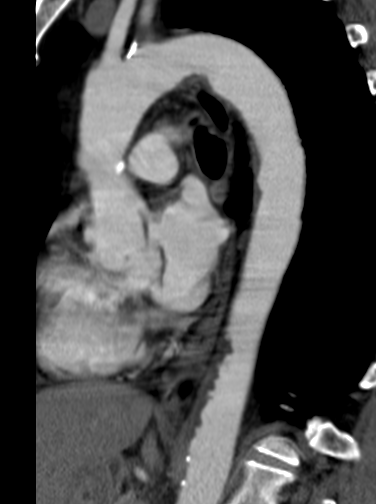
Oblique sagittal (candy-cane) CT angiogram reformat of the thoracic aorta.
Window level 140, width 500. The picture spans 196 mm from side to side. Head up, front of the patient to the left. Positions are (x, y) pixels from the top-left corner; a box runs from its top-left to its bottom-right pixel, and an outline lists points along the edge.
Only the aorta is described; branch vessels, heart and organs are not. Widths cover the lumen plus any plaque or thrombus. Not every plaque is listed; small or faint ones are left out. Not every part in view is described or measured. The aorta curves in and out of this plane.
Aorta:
Aorta from the ascending part to the diaphragm (80, 34)-(303, 503): not aneurysmal, dissected or narrowed, up to about 32 mm wide on this picture. Non-calcified wall material: outline (218, 336) (230, 339) (232, 352) (219, 365) (215, 388) (208, 392) (210, 398) (200, 414) (202, 421) (195, 428) (190, 445) (185, 446) (190, 413) (203, 385) (205, 369) (211, 366); outline (255, 145) (257, 145) (260, 155) (260, 169) (257, 177) (254, 176); outline (255, 183) (261, 190) (261, 198) (257, 205) (254, 225) (251, 227) (250, 217) (253, 212). Calcified plaque: (120, 166); (132, 51); (183, 483); (188, 458).
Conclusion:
No aneurysm, dissection or stenosis here. Atherosclerosis, with calcified plaque and non-calcified plaque or thrombus.